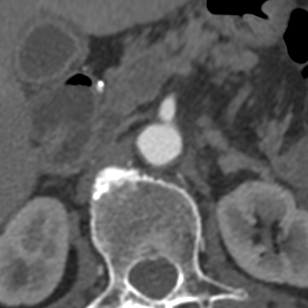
CT angiogram of the abdomen, axial slice.
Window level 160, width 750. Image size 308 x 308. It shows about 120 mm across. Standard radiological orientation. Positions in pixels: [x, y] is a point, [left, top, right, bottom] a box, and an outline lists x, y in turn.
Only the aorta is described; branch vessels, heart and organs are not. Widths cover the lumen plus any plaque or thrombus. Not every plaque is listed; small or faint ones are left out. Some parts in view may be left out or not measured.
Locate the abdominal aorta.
Outline [161, 122, 171, 122, 179, 131, 180, 152, 173, 164, 152, 164, 138, 150, 137, 138, 140, 133, 147, 126].
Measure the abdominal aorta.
Diameter about 17 mm.
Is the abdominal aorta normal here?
No aneurysm, dissection or stenosis.
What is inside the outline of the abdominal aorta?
Patent lumen: near 370 HU.